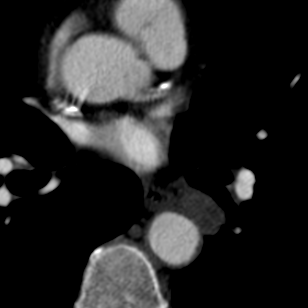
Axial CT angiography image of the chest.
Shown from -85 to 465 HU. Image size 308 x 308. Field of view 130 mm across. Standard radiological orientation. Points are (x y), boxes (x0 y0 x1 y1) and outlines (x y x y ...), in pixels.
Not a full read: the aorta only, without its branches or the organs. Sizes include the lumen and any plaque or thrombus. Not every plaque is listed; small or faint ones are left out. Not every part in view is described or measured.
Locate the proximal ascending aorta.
(61 35 153 102).
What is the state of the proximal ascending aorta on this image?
Single lumen, without aneurysm or stenosis.
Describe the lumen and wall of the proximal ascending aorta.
Lumen: about 270 HU. Calcified plaque: (84 92), on the right posterior side.
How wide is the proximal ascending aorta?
Short axis about 29 mm (oblique cut).
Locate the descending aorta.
(145 209 201 266).
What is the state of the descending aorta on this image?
No aneurysm, dissection or stenosis.
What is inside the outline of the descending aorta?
Lumen: (173 238). Non-calcified plaque or thrombus: (149 222), on the right anterior side; outline (147 238 150 248 168 266 161 266 151 260 145 252), on the right posterior side; (198 249), on the left side.
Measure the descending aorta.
About 25 mm across.